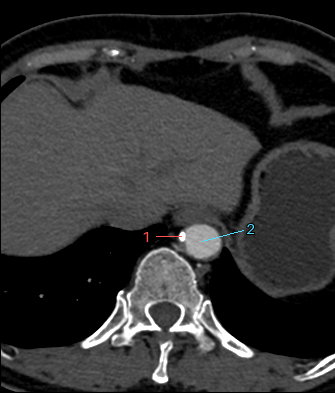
CT angiogram of the aorta, axial slice.
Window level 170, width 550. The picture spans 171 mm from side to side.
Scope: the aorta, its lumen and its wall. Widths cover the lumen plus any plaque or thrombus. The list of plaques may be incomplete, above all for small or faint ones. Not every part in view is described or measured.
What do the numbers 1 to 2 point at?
1. Wall calcification in the aorta.
2. Patent lumen of the aorta.
No aneurysm, dissection or stenosis here. Atherosclerosis, with calcified plaque.